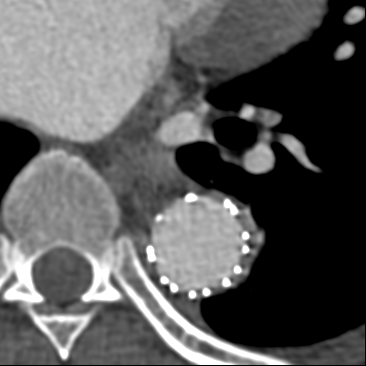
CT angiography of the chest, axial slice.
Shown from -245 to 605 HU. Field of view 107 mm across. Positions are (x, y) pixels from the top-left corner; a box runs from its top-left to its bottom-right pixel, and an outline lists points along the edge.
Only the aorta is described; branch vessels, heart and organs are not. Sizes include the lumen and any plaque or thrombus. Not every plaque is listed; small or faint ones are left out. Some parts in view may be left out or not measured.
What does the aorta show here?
Descending thoracic aorta: (150, 200)-(245, 289)
- finding: not aneurysmal, dissected or narrowed
- size: measuring 28 by 26 mm
- patent lumen: about 330 HU
Bright stent struts ring the lumen.